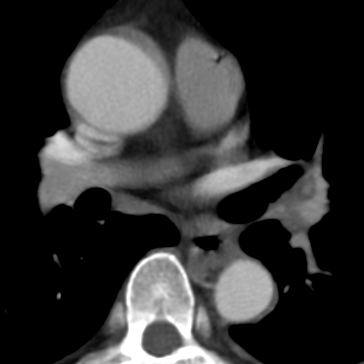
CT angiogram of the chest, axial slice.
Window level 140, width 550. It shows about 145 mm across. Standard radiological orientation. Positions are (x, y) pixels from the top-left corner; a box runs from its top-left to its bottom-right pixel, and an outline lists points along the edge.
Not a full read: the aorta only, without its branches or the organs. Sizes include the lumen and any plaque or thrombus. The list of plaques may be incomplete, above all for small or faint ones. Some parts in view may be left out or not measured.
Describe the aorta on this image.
Ascending aorta: outline (97, 37) (117, 37) (134, 44) (160, 68) (165, 80) (165, 100) (155, 116) (141, 127) (110, 132) (94, 126) (69, 98) (71, 63) (76, 54)
- finding: slightly wide (borderline), with no dissection or stenosis
- size: about 38 mm across
Descending thoracic aorta: outline (238, 260) (247, 260) (263, 267) (276, 282) (276, 302) (271, 311) (258, 320) (230, 320) (218, 309) (216, 286) (220, 277)
- finding: not aneurysmal, dissected or narrowed
- size: measuring 25 by 24 mm
- non-calcified wall material: outline (273, 280) (276, 282) (276, 302) (267, 315) (254, 320) (253, 317) (269, 304) (274, 289), on the left posterior side, about 60 HU